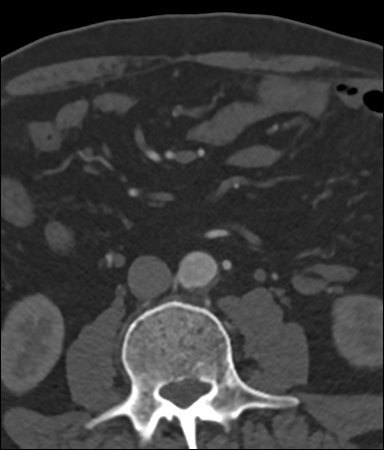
Transverse CT angiogram image through the abdomen.
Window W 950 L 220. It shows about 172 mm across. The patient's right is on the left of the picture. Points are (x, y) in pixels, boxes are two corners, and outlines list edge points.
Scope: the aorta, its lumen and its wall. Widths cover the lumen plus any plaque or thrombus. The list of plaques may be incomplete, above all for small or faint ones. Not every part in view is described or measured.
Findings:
Abdominal aorta outline (192, 252) (203, 252) (216, 264) (215, 275) (205, 288) (185, 287) (179, 280) (180, 264): no aneurysm, dissection or stenosis, diameter about 17 mm.
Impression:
No aneurysm, dissection or stenosis here.